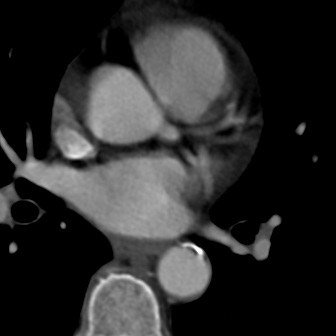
Axial CT angiography image of the chest.
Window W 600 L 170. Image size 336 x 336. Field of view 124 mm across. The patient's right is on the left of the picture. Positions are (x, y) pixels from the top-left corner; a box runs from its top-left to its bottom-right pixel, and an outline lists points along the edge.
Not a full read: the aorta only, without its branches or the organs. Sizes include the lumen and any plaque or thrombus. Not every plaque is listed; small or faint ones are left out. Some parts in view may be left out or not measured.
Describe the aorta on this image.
Proximal ascending aorta: (90, 70)-(151, 140)
- finding: no aneurysm, dissection or stenosis
- size: 26 x 22 mm
Descending aorta: (160, 248)-(208, 295)
- finding: single lumen, without aneurysm or stenosis
- size: about 18 mm across
- patent lumen: about 230 HU
- calcified plaque: (199, 250), along the left anterior wall